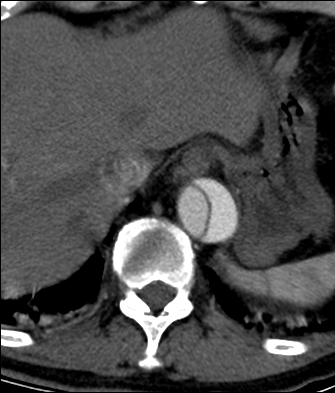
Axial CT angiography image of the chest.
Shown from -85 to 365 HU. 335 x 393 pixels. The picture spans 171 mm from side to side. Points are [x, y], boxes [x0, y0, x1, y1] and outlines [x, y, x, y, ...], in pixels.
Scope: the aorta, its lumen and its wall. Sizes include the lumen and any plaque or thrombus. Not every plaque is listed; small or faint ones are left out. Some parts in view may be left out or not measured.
FINDINGS
Descending aorta [178, 179, 236, 241]: dissection, short axis about 28 mm (oblique cut). True lumen: [190, 214], on the right side, about 210 HU. False lumen: outline [197, 179, 215, 181, 230, 194, 235, 206, 236, 224, 232, 234, 223, 240, 207, 241, 203, 239, 210, 228, 208, 226, 212, 203, 206, 192, 195, 182], on the left side, about 250 HU.
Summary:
Dissection of the descending aorta.